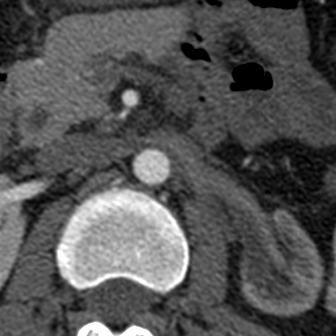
Axial CT angiography image of the abdomen.
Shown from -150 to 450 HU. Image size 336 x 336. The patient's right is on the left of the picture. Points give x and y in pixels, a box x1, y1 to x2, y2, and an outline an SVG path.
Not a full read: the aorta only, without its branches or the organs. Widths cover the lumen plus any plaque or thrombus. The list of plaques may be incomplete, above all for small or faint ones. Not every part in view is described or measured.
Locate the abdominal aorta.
x1=133 y1=149 x2=169 y2=184.
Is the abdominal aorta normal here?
No aneurysm, dissection or stenosis.
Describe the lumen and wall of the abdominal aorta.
Patent lumen: near 300 HU.